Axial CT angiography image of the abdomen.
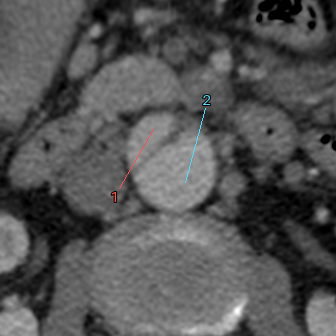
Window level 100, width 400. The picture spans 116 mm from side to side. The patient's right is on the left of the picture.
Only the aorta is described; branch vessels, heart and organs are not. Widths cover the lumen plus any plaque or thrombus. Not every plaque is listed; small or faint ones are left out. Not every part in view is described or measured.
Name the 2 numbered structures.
1. True lumen of the abdominal aorta.
2. False lumen of the abdominal aorta.
Dissection of the abdominal aorta.